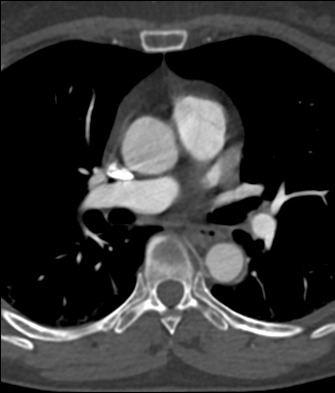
CT angiography of the chest, axial slice.
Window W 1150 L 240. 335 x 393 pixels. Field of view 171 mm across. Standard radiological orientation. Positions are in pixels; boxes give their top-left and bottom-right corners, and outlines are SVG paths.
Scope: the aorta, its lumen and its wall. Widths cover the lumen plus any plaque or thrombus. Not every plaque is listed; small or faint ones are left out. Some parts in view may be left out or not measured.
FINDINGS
Ascending aorta outline M143 117L154 118L166 124L175 137L176 160L169 168L160 173L134 171L128 169L124 161V135L136 119Z: not aneurysmal, dissected or narrowed, about 29 mm across.
Descending thoracic aorta outline M217 244H232L240 250L243 257L241 269L228 281L216 279L206 264L208 252Z: normal, 20 x 19 mm.
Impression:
No aneurysm, dissection or stenosis here.